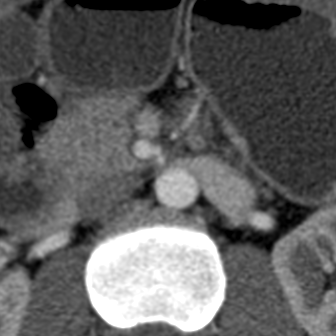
Transverse CT angiography image through the abdomen.
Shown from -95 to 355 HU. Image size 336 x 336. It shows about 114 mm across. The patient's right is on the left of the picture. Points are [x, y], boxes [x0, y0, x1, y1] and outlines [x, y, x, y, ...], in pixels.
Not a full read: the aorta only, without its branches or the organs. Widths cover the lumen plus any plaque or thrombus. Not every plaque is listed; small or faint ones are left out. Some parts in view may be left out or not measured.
Aorta:
Abdominal aorta outline [176, 164, 187, 164, 193, 170, 199, 190, 187, 206, 168, 208, 156, 196, 156, 178]: normal, diameter about 15 mm. Lumen: about 240 HU.
Summary:
Normal aorta here.